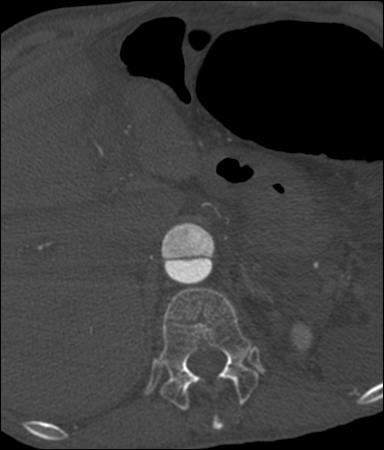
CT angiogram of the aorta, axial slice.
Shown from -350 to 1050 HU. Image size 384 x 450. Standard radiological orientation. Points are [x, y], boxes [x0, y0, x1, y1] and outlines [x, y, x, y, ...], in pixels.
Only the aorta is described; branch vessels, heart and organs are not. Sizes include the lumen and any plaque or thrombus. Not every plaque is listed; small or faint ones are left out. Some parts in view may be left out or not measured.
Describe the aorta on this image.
Aorta: [162, 222, 213, 284]
- finding: dissected, with a true and a false lumen
- true lumen: outline [205, 255, 210, 256, 212, 267, 201, 281, 188, 284, 178, 282, 172, 279, 165, 270, 164, 264, 168, 260, 203, 258], along the posterior wall, about 720 HU
- false lumen: outline [186, 222, 203, 228, 212, 237, 212, 253, 189, 257, 185, 255, 166, 260, 162, 255, 162, 240, 165, 234, 172, 227], on the anterior side, near 450 HU